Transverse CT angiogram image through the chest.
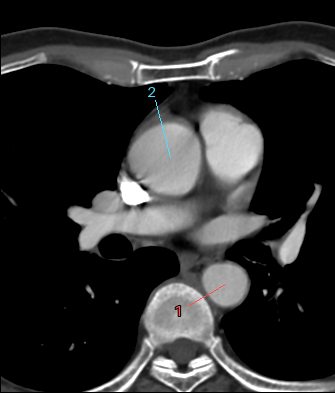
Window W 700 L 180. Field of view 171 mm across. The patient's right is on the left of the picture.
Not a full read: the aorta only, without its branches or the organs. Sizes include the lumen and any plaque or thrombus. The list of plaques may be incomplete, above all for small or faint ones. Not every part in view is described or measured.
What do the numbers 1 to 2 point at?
1. Patent lumen of the descending thoracic aorta.
2. Patent lumen of the ascending aorta.
Borderline calibre of the ascending aorta.